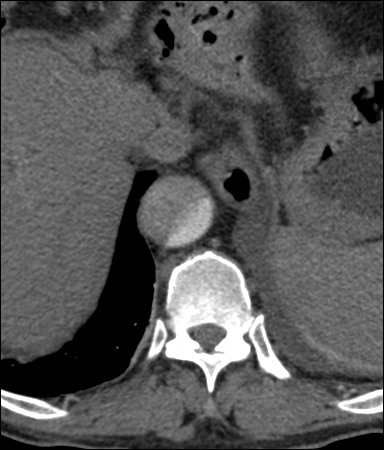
Axial CT angiogram image of the chest.
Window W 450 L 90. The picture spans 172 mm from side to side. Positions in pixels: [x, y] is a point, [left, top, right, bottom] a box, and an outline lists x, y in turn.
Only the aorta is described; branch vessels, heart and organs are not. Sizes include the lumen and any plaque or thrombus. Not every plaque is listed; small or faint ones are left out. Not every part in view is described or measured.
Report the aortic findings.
Descending thoracic aorta [140, 177, 210, 243]: dissection, with two lumens, diameter about 31 mm. True lumen: outline [204, 200, 209, 201, 210, 215, 203, 231, 188, 242, 170, 243, 170, 237, 179, 232, 180, 225, 186, 225, 185, 221, 192, 216, 192, 212, 198, 210, 198, 206], on the left posterior side, about 180 HU. False lumen: outline [170, 177, 194, 180, 203, 188, 203, 194, 197, 201, 196, 210, 189, 212, 186, 219, 177, 227, 177, 232, 163, 243, 153, 239, 144, 230, 140, 220, 140, 204, 144, 194, 155, 183], about 70 HU.